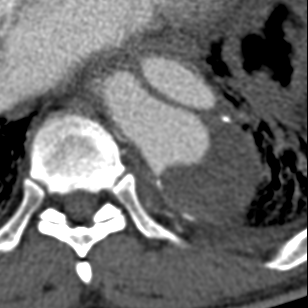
CT angiography of the chest, axial slice.
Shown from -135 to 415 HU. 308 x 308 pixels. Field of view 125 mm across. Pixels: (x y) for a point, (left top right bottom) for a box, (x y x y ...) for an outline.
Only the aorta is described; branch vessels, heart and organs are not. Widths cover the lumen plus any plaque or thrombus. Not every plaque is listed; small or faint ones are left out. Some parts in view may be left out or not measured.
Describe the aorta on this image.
Descending thoracic aorta outline (148 58 164 58 175 61 188 71 197 71 213 96 215 108 230 118 231 129 246 140 256 160 256 180 241 205 221 215 185 218 180 208 156 184 155 173 142 150 109 113 100 80 116 72 134 74): dissection, seen along its length, about 38 mm in width. True lumen: (173 80), near 240 HU. False lumen: outline (116 72 127 72 150 97 197 117 207 132 208 144 195 162 166 164 157 175 155 173 142 149 125 134 105 102 103 89 107 86 104 82), about 240 HU. Non-calcified wall material: outline (202 122 216 122 241 135 256 160 256 180 246 200 221 215 195 215 183 210 170 200 161 183 160 173 166 165 195 163 204 154 209 143 208 132), near 40 HU. Wall calcification: (225 119).